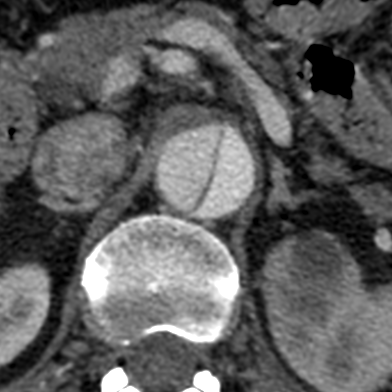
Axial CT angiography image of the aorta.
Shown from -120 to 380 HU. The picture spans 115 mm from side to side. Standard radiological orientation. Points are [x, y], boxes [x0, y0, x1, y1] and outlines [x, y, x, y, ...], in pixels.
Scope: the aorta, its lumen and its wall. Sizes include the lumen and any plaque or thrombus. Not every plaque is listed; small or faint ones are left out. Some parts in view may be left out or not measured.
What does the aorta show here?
Aorta outline [188, 118, 231, 128, 252, 160, 250, 192, 235, 209, 219, 216, 192, 216, 159, 188, 161, 140, 176, 123]: dissection, with two lumens, diameter about 29 mm. True lumen: outline [210, 126, 215, 129, 213, 154, 202, 174, 190, 181, 193, 187, 188, 208, 180, 209, 159, 188, 159, 160, 164, 146, 183, 132], along the right wall, near 220 HU. False lumen: outline [225, 128, 231, 128, 240, 137, 250, 154, 252, 188, 231, 211, 219, 216, 195, 216, 214, 179, 218, 145], along the left wall, near 250 HU. Non-calcified plaque or thrombus: outline [188, 118, 200, 118, 209, 125, 164, 140, 176, 123], on the right anterior side, about 60 HU.